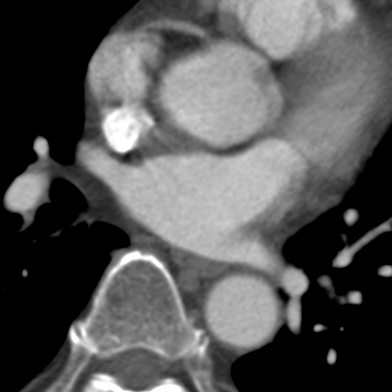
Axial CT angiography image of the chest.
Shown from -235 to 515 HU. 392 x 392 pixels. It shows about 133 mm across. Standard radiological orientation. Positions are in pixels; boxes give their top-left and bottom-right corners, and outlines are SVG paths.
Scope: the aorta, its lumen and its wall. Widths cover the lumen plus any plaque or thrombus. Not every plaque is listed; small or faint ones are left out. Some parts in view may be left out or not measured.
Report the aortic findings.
Proximal ascending aorta outline M222 48H234L242 56L258 94L264 99V115L250 133L214 143L192 133L174 119L164 105L162 88L164 78L179 63Z: no aneurysm, dissection or stenosis, about 33 mm across. Patent lumen: about 280 HU.
Descending aorta outline M230 278H251L259 282L274 303L270 330L252 344L222 339L208 321V302L214 290Z: single lumen, without aneurysm or stenosis, measuring 23 by 23 mm.